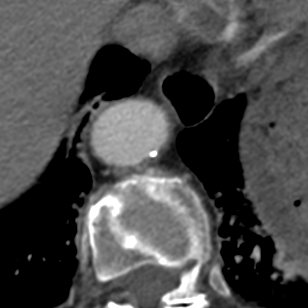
Axial CT angiography image of the aorta.
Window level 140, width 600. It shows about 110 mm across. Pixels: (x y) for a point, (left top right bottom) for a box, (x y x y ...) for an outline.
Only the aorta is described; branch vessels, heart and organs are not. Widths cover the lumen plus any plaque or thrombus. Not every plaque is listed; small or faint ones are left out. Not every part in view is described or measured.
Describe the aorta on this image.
[{"segment": "aorta", "location": "outline (126 100 148 100 171 121 171 140 152 161 137 165 107 163 92 144 92 130 97 118 107 108)", "finding": "single lumen, without aneurysm or stenosis", "size": "about 24 mm wide, cut at a slant", "calcified plaque": "(153 154), on the left posterior side"}]